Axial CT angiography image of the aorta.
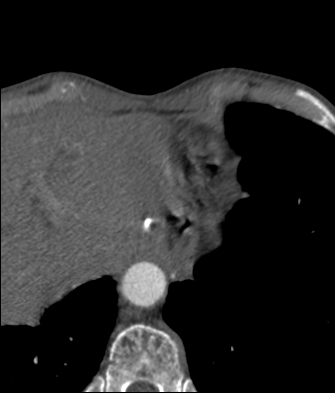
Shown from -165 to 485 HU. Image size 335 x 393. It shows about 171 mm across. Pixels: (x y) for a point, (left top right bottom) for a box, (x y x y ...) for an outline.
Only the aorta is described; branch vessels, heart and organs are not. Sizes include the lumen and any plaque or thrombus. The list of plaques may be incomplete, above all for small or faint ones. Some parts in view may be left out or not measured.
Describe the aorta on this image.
Aorta: (123 263 164 304)
- finding: not aneurysmal, dissected or narrowed
- size: diameter about 22 mm
- lumen: near 320 HU